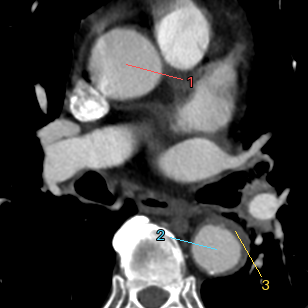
CT angiogram of the chest, axial slice.
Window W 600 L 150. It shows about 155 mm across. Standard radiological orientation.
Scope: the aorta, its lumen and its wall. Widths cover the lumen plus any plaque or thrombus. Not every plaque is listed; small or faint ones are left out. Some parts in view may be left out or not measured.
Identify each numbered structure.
1. Patent lumen of the proximal ascending aorta.
2. Patent lumen of the descending aorta.
3. Non-calcified wall material in the descending aorta.
No aneurysm, dissection or stenosis here. Atherosclerosis, with calcified plaque and non-calcified plaque or thrombus.